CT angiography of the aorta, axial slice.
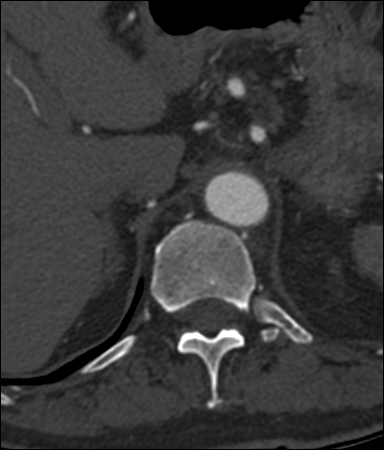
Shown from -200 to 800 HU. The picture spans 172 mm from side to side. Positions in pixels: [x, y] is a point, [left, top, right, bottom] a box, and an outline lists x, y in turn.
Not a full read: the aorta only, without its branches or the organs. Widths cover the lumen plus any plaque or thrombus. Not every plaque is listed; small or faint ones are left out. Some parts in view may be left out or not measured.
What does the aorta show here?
Aorta: [207, 174, 266, 222]
- finding: single lumen, without aneurysm or stenosis
- size: short axis about 21 mm (oblique cut)